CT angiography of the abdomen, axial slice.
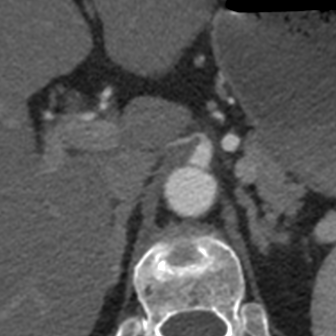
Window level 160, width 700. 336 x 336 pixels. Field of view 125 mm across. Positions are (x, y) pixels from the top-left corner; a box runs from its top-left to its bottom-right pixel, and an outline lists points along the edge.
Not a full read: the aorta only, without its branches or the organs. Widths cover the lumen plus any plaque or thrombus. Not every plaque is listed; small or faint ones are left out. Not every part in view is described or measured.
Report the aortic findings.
Abdominal aorta: (167, 165)-(214, 214)
- finding: single lumen, without aneurysm or stenosis
- size: diameter about 18 mm